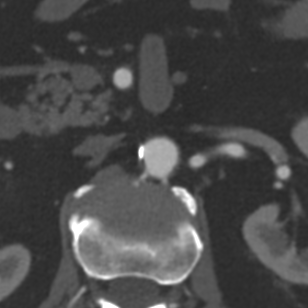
Axial CT angiogram image of the abdomen.
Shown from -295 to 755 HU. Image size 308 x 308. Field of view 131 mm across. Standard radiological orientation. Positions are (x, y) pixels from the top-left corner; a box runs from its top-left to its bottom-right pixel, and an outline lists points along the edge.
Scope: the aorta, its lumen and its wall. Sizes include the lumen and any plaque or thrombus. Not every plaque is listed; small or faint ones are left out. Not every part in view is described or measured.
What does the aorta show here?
Abdominal aorta: (138, 137)-(177, 177)
- finding: not aneurysmal, dissected or narrowed
- size: measuring 17 by 16 mm
- wall calcification: (140, 153), on the right side